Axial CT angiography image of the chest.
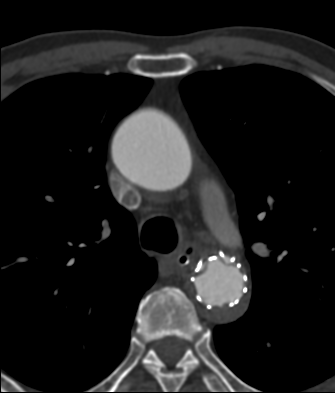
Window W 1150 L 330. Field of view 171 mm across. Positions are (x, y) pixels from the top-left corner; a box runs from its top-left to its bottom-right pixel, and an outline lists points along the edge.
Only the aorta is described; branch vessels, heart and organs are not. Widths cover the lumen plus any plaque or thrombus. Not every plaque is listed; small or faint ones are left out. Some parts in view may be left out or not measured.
FINDINGS
Ascending aorta (111, 107)-(192, 190): wider than usual, about 42 mm across.
Descending thoracic aorta (189, 257)-(249, 321): dissected, with a true and a false lumen, diameter about 32 mm. True lumen: outline (219, 258) (224, 262) (228, 261) (231, 265) (234, 264) (244, 282) (240, 288) (240, 298) (231, 296) (222, 307) (213, 306) (204, 300) (194, 285) (197, 280) (195, 277) (204, 273) (203, 269) (206, 267) (204, 263) (217, 261), about 490 HU. False lumen: outline (190, 281) (195, 289) (195, 298) (201, 303) (205, 301) (207, 309) (222, 308) (225, 304) (233, 307) (246, 292) (249, 293) (248, 303) (231, 320) (207, 319) (199, 312) (190, 295), along the posterior wall, near 70 HU. A stent is in place; its struts show as bright spots around the lumen.
Conclusion:
Mild dilatation of the ascending aorta. Dissection of the descending thoracic aorta. The ascending aorta is spared here and on the rest of the scan: Stanford type B.